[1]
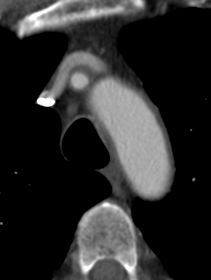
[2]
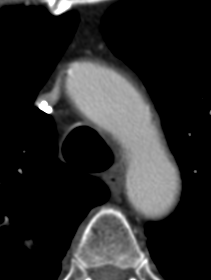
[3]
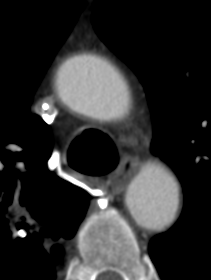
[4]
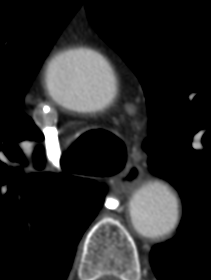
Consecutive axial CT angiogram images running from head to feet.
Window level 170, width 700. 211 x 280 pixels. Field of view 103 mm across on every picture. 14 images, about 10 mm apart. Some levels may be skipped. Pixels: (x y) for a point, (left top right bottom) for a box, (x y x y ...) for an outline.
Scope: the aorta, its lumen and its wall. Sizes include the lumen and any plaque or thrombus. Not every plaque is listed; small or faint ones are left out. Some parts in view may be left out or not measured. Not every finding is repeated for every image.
Image 4. Ascending aorta (46 49 115 111): not aneurysmal, dissected or narrowed, about 33 mm across. Descending thoracic aorta (128 182 177 237): single lumen, without aneurysm or stenosis, measuring 27 by 24 mm.
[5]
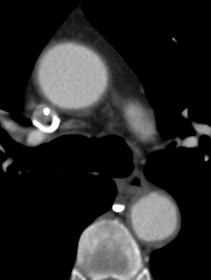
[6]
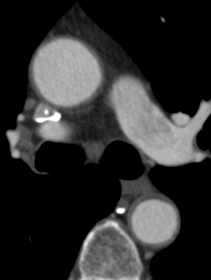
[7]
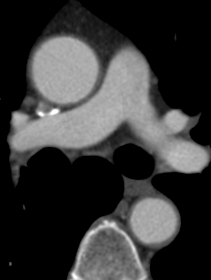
Image 5. Ascending aorta (38 43 107 108): no aneurysm, dissection or stenosis, about 33 mm across. Descending thoracic aorta (131 193 175 240): no aneurysm, dissection or stenosis, measuring 24 by 22 mm.
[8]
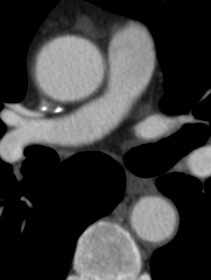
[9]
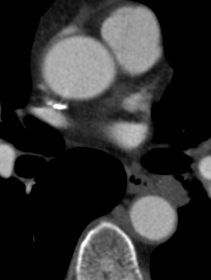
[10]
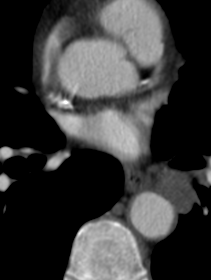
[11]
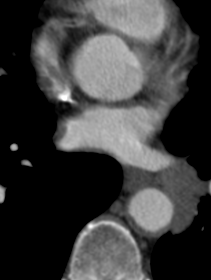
Image 11. Proximal ascending aorta (75 35 144 100): not aneurysmal, dissected or narrowed, about 33 mm across. Descending thoracic aorta (127 189 173 236): no aneurysm, dissection or stenosis, diameter about 23 mm. Non-calcified plaque or thrombus: (150 233), on the posterior side.
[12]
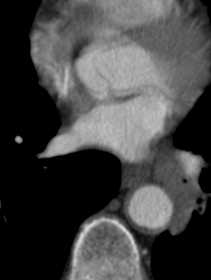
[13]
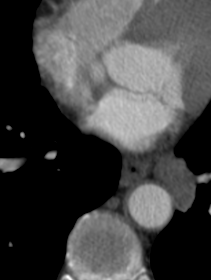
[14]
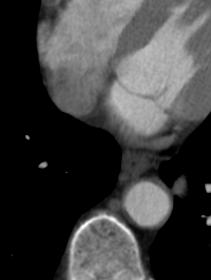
Image 14. Descending thoracic aorta (126 182 169 225): not aneurysmal, dissected or narrowed, diameter about 21 mm.
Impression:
No aneurysm, dissection or stenosis on these images. Atherosclerosis, with non-calcified plaque or thrombus.